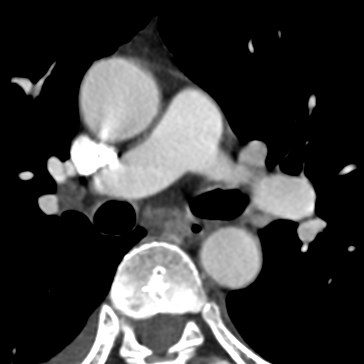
Axial CT angiogram image of the chest.
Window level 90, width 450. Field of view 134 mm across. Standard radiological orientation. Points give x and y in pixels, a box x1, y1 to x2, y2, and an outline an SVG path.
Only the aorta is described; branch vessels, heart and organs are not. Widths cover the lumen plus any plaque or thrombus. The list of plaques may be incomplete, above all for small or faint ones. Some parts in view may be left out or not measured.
Aorta:
Ascending aorta x1=82 y1=59 x2=157 y2=143: no aneurysm, dissection or stenosis, 30 x 28 mm.
Descending thoracic aorta x1=202 y1=229 x2=259 y2=285: not aneurysmal, dissected or narrowed, diameter about 21 mm. Contrast-filled lumen: near 190 HU.
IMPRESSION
No aneurysm, dissection or stenosis here.